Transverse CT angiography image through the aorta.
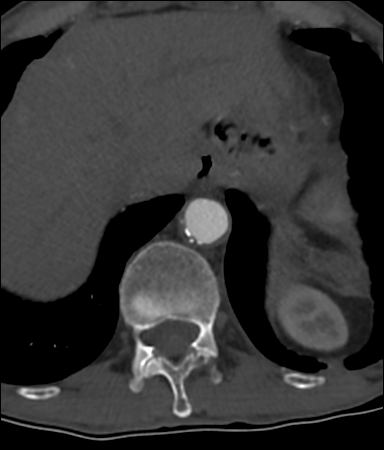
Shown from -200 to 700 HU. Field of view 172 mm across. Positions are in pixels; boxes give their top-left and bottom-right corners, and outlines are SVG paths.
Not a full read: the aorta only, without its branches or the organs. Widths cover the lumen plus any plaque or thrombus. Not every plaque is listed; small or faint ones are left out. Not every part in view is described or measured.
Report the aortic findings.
Aorta x1=180 y1=200 x2=228 y2=243: no aneurysm, dissection or stenosis, about 21 mm across. Lumen: about 390 HU.